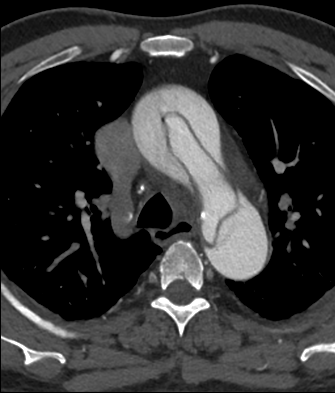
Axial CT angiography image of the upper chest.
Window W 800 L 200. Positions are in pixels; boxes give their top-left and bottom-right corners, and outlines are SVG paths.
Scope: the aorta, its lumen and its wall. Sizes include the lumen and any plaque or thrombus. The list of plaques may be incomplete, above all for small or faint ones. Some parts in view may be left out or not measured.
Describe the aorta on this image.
Aortic arch: outline M169 85L191 90L210 106L218 123L223 178L233 190L241 192L260 217L268 249L261 269L248 278L227 277L211 264L204 251L206 240L200 219L202 195L157 169L139 151L135 142L132 117L136 105L147 94Z
- finding: dissected, with a true and a false lumen
- true lumen: outline M173 114L188 117L227 184L236 195L237 190L241 192L237 205L218 221L210 243L202 232L200 217L206 211L199 182L182 161L165 127Z
- false lumen: outline M169 85L200 96L218 123L224 168L188 116L177 112L166 120L160 117L165 144L169 148L171 139L180 164L192 173L191 189L151 164L132 132L136 105Z; outline M241 195L257 211L264 227L268 245L266 247L265 261L261 269L248 278L234 279L221 274L211 264L204 247L212 248L215 245L211 244V242L217 236L221 222L233 213L232 211L240 202Z
- calcified plaque: (x=203, y=215)